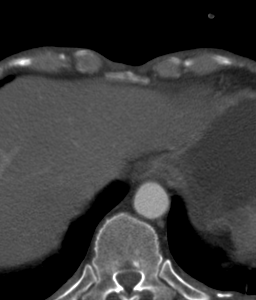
Transverse CT angiogram image through the aorta.
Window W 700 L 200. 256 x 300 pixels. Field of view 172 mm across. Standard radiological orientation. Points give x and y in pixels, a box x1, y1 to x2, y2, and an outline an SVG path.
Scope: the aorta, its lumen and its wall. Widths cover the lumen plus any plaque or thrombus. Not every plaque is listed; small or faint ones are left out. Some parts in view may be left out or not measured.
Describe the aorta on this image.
Aorta: x1=135 y1=183 x2=167 y2=217
- finding: no aneurysm, dissection or stenosis
- size: diameter about 23 mm